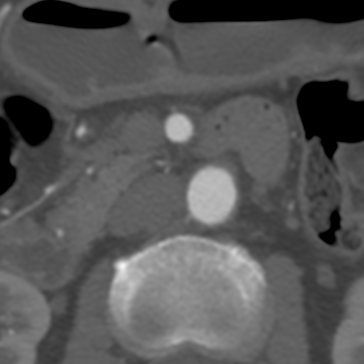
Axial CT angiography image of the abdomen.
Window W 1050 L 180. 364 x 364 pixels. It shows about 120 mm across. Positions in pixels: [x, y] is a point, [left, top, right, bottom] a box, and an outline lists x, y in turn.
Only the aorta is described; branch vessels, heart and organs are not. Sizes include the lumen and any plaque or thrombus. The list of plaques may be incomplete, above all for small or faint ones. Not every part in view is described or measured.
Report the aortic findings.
Abdominal aorta [189, 170, 233, 220]: not aneurysmal, dissected or narrowed, 17 x 15 mm.